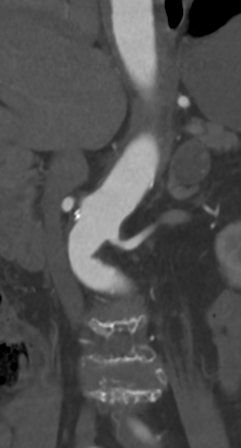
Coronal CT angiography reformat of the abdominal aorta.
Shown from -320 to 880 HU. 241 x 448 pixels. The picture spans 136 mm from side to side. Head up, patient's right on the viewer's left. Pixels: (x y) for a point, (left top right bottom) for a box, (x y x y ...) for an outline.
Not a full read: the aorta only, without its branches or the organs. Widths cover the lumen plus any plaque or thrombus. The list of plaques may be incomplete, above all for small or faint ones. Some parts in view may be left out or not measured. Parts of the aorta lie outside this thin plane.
FINDINGS
Aorta from the descending thoracic part to the diaphragm (100 0 173 111): mildly dilated near the diaphragm, up to about 30 mm wide on this picture. Patent lumen: outline (111 0 152 0 154 50 156 54 156 69 152 86 142 88 137 85 125 66 113 34). Non-calcified wall material: (156 96).
Abdominal aorta outline (146 127 163 127 170 135 166 148 157 151 152 186 122 219 118 234 103 241 92 255 118 271 129 287 94 289 71 268 68 238 72 228 67 225 81 201 103 184 125 151 120 149 136 131): no dissection or stenosis seen; the true width is hard to judge on this cut, up to about 25 mm wide on this picture. Non-calcified wall material: (72 223); (157 132). Calcified plaque: (78 216).
IMPRESSION
Mild dilatation of the aorta. Atherosclerosis, with calcified and non-calcified wall material.